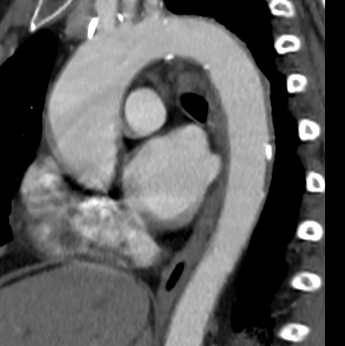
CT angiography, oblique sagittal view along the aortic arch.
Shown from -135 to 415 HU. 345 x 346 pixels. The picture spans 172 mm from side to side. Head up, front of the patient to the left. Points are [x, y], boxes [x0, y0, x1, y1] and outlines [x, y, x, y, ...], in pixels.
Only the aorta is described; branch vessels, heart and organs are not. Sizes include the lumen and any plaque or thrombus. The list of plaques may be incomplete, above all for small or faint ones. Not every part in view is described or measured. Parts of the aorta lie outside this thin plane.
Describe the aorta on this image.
Aorta from the ascending part to the descending thoracic part outline [152, 14, 221, 29, 264, 82, 273, 119, 273, 170, 264, 208, 238, 246, 199, 345, 166, 345, 172, 328, 166, 325, 192, 269, 212, 252, 223, 216, 224, 119, 210, 69, 180, 53, 140, 65, 118, 99, 113, 160, 57, 160, 45, 142, 53, 90, 78, 49, 96, 34]: no aneurysm, dissection or stenosis, up to about 34 mm wide on this picture. Non-calcified plaque or thrombus: [227, 152]; [268, 171]; [269, 121]. Calcified plaque: [269, 152].